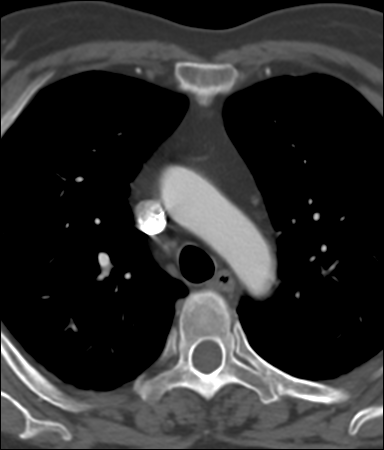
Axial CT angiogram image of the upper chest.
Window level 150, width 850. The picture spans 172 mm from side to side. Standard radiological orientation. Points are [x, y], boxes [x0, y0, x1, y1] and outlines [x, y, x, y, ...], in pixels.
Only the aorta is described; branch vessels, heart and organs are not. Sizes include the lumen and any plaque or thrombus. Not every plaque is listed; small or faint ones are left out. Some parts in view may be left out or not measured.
Aorta:
Aortic arch outline [168, 167, 189, 168, 200, 174, 254, 224, 269, 246, 273, 259, 273, 280, 266, 293, 252, 294, 214, 249, 201, 237, 180, 225, 162, 207, 159, 180]: no aneurysm, dissection or stenosis, cut lengthwise, about 24 mm wide.
Summary:
No aneurysm, dissection or stenosis here.